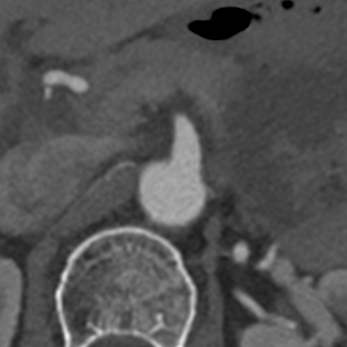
CT angiogram of the aorta, axial slice.
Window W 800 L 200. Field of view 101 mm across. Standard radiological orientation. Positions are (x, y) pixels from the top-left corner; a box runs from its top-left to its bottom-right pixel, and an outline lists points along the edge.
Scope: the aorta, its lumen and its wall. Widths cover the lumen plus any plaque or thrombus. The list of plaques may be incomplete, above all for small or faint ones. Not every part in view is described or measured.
Findings:
Aorta outline (175, 159) (192, 159) (197, 164) (201, 204) (183, 222) (166, 222) (145, 206) (143, 178) (150, 168) (169, 166): normal, 19 x 17 mm.
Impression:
Normal aorta here.